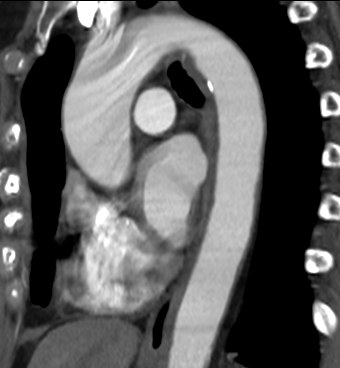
Oblique sagittal (candy-cane) CT angiography reformat of the thoracic aorta.
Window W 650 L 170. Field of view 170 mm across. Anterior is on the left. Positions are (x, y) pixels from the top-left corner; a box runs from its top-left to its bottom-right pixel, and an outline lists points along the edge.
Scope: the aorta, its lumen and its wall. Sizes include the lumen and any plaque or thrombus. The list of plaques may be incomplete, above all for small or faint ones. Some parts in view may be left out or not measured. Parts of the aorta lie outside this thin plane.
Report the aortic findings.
Aorta from the ascending part to the diaphragm outline (152, 15) (196, 21) (228, 40) (249, 65) (261, 106) (252, 231) (205, 367) (168, 367) (176, 316) (206, 231) (220, 143) (217, 101) (192, 53) (183, 47) (165, 52) (135, 90) (126, 169) (77, 169) (64, 132) (65, 96) (94, 33): single lumen, without aneurysm or stenosis, up to about 32 mm wide on this picture. Wall calcification: (210, 86).